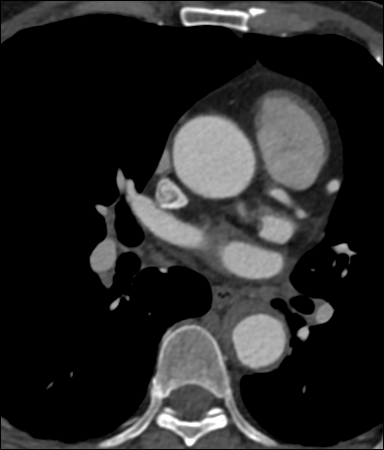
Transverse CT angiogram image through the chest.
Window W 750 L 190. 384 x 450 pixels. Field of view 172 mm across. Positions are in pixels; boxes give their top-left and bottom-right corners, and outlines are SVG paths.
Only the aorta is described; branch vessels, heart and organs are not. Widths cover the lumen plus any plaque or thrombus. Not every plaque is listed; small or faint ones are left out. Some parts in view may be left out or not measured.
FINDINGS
Ascending aorta x1=173 y1=116 x2=254 y2=197: borderline in width, below aneurysm size; no dissection or stenosis, about 35 mm wide, cut at a slant. Contrast-filled lumen: near 320 HU.
Descending aorta x1=224 y1=300 x2=285 y2=368: non-enhancing thickening of the wall, measuring 33 by 28 mm. Contrast-filled lumen: outline M258 314L269 315L278 320L282 325L285 341L282 352L273 362L254 368L243 363L237 356L233 330L240 321Z, along the left posterior wall, 65% of the cross-section, near 320 HU. Wall thickening: outline M239 300L265 302L275 309L279 318L259 312L240 320L231 331V340L236 351V356H233L224 346V321L227 310Z, on the right anterior side.
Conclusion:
Borderline calibre of the ascending aorta. Non-enhancing wall thickening of the descending aorta.